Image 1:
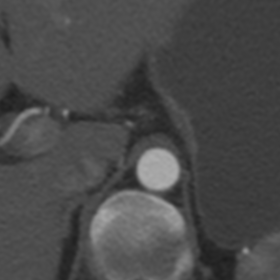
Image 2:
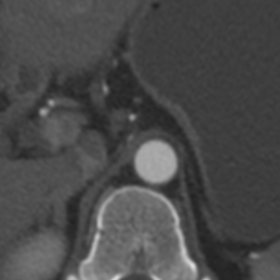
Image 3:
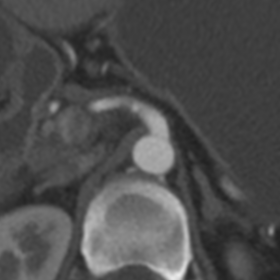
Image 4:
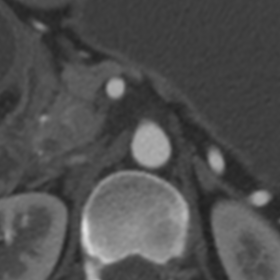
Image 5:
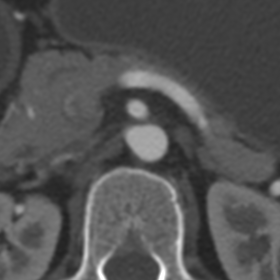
CT angiography of the aorta, axial stack going downward.
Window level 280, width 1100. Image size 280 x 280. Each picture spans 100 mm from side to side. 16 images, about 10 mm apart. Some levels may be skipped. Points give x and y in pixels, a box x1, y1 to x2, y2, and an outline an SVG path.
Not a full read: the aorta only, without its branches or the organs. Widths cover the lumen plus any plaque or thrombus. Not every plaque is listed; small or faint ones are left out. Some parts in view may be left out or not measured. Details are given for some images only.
Image 4. Aorta x1=134 y1=126 x2=167 y2=164: normal, measuring 14 by 12 mm.
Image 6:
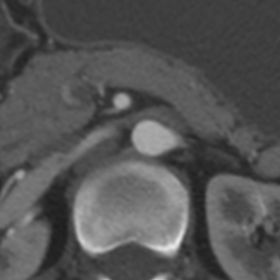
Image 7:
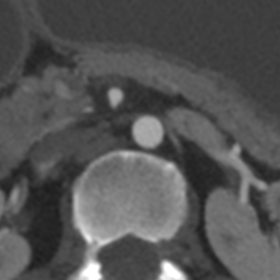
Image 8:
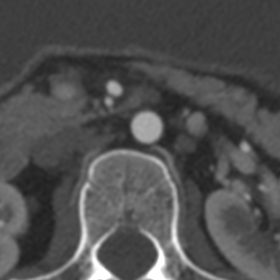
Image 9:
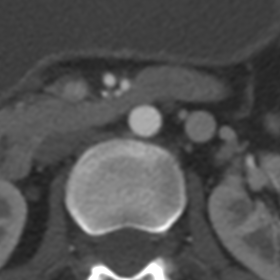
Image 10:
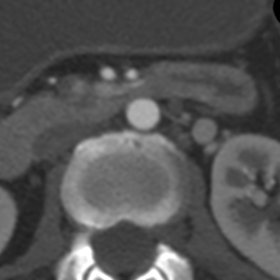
Image 8. Abdominal aorta x1=134 y1=115 x2=160 y2=140: unremarkable, diameter about 10 mm.
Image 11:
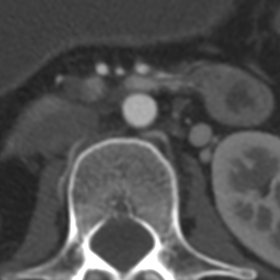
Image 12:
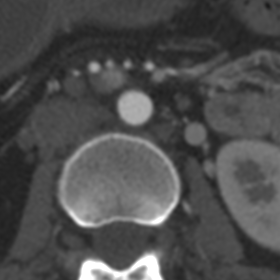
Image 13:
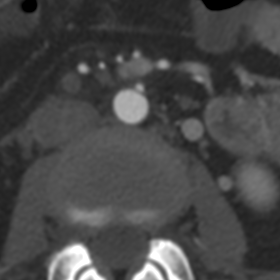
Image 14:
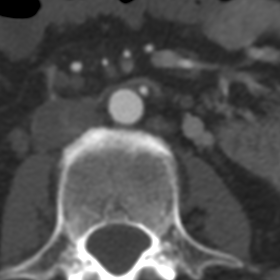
Image 14. Abdominal aorta x1=112 y1=92 x2=139 y2=121: normal, 11 x 10 mm.
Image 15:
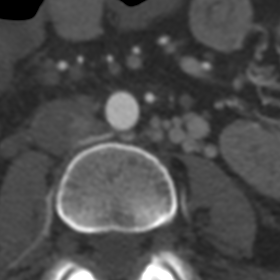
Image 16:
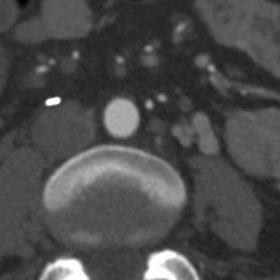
Image 15. Abdominal aorta x1=108 y1=96 x2=135 y2=125: unremarkable, measuring 11 by 10 mm.
Impression:
Normal aorta on these images.